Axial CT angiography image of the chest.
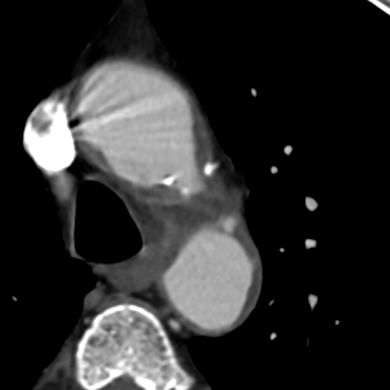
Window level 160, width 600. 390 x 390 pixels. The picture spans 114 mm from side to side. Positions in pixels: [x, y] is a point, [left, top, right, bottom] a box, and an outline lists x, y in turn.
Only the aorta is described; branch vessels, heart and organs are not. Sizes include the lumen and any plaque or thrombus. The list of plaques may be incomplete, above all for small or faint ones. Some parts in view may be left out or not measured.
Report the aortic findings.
[{"segment": "ascending aorta", "location": "[80, 66, 201, 190]", "finding": "single lumen, without aneurysm or stenosis", "size": "short axis about 28 mm (oblique cut)"},
{"segment": "descending thoracic aorta", "location": "[165, 232, 249, 328]", "finding": "not aneurysmal, dissected or narrowed", "size": "about 24 mm wide, cut at a slant"}]